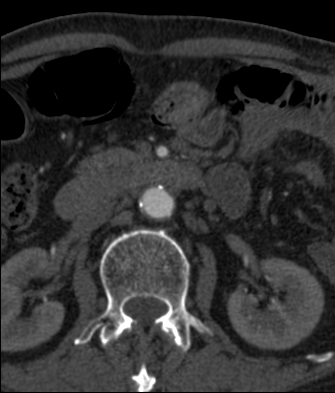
CT angiogram of the abdomen, axial slice.
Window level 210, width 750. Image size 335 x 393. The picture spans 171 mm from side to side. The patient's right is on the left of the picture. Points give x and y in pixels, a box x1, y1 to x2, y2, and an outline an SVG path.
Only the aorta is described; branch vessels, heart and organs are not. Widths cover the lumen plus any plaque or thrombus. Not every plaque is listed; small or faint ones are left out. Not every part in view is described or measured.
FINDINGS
Abdominal aorta outline M155 185L166 187L175 202V212L172 218L164 223L151 222L139 206L140 197Z: no aneurysm, dissection or stenosis, measuring 20 by 18 mm. Lumen: (x=158, y=203), about 300 HU. Non-calcified plaque or thrombus: outline M170 215L172 218L164 223H153L149 220L151 217Z, along the posterior wall. Wall calcification: (x=160, y=187), along the anterior wall.
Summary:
No aneurysm, dissection or stenosis here. Atherosclerosis, with calcified and non-calcified wall material.